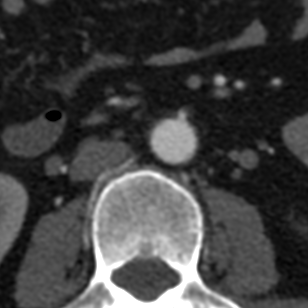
Transverse CT angiogram image through the abdomen.
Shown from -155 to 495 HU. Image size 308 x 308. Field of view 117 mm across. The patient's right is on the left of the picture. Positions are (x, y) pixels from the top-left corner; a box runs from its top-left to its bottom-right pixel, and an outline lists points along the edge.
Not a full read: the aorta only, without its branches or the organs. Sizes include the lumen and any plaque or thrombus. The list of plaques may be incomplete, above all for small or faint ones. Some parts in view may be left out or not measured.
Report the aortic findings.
Abdominal aorta outline (163, 121) (184, 121) (193, 130) (194, 148) (185, 160) (164, 160) (153, 149) (153, 131): single lumen, without aneurysm or stenosis, about 16 mm across. Lumen: near 280 HU.